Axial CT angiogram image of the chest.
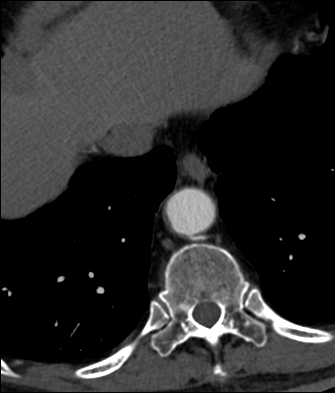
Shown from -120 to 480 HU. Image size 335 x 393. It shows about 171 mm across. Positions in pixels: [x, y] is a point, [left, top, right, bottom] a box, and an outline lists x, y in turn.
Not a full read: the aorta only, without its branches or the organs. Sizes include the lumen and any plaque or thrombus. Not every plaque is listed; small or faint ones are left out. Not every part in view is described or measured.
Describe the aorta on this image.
Descending thoracic aorta: [164, 189, 214, 236]
- finding: single lumen, without aneurysm or stenosis
- size: 27 x 24 mm
- contrast-filled lumen: near 300 HU
- non-calcified plaque or thrombus: [167, 223], on the right posterior side